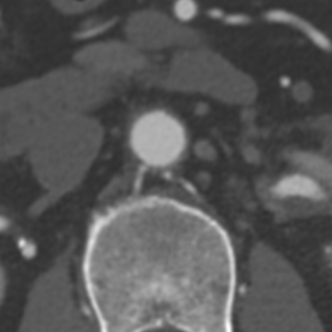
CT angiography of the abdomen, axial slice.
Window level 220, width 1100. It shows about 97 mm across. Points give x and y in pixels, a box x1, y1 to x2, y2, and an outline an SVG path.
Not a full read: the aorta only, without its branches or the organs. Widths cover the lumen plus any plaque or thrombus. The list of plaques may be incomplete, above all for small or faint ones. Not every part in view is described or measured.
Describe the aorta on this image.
Abdominal aorta: outline M148 112H165L184 129V149L167 166H146L130 146L134 122Z
- finding: single lumen, without aneurysm or stenosis
- size: 16 x 16 mm